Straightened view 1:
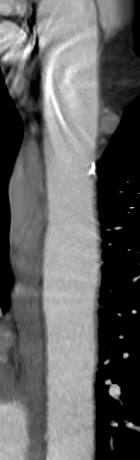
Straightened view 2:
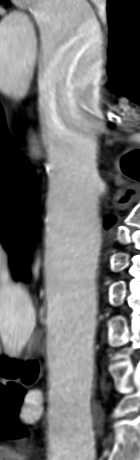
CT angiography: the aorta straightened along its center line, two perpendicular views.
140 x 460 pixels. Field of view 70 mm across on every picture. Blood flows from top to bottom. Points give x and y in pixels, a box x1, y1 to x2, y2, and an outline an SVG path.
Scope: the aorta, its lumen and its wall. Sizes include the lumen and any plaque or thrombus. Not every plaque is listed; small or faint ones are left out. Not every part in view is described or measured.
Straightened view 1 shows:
Aorta from the ascending part to the descending thoracic part outline M34 0H99L103 19L101 65L94 76L99 109L92 224L98 266L91 312L93 459H47L50 370L43 293L50 204L44 173L50 155L44 150L47 139L42 137L47 125L41 117L45 82L39 73L44 61Z: single lumen, without aneurysm or stenosis, up to about 31 mm wide on this picture. Calcified plaque: (x=93, y=165).
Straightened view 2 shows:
Aorta from the ascending part to the descending thoracic part outline M27 0L102 4L101 116L94 132L102 190L95 200L93 459H47V146L36 116L43 47Z: no aneurysm, dissection or stenosis, up to about 31 mm wide on this picture.
Summary:
No aneurysm, dissection or stenosis here. Atherosclerosis, with aortic wall calcification.